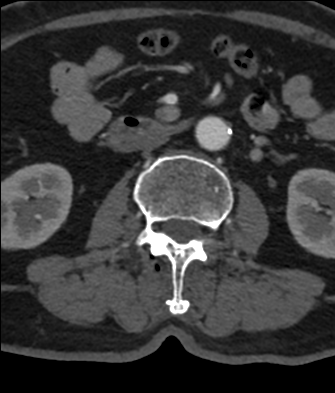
Transverse CT angiogram image through the abdomen.
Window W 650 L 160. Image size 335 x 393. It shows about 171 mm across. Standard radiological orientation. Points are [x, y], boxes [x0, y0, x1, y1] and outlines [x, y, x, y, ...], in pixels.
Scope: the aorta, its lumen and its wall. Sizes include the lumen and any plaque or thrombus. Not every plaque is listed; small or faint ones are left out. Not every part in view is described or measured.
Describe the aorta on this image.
Abdominal aorta: outline [207, 118, 219, 119, 231, 127, 228, 138, 218, 148, 206, 147, 198, 138, 199, 123]
- finding: not aneurysmal, dissected or narrowed
- size: 17 x 16 mm
- wall calcification: [229, 131], on the left side